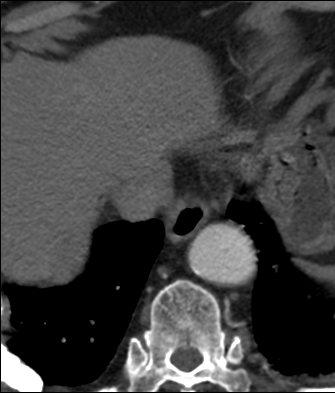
Axial CT angiogram image of the chest.
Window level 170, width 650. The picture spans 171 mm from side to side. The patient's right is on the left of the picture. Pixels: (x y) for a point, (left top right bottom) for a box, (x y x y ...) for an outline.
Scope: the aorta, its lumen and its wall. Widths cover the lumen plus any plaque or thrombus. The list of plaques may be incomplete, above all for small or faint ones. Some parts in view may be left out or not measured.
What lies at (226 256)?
Patent lumen of the descending aorta.
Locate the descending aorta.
(195 227 256 289).
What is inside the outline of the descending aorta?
Patent lumen: near 260 HU.
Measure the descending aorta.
Short axis about 29 mm (oblique cut).
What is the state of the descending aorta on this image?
Not aneurysmal, dissected or narrowed.